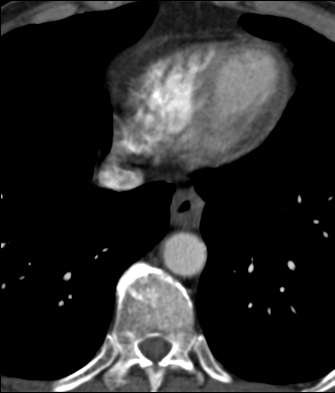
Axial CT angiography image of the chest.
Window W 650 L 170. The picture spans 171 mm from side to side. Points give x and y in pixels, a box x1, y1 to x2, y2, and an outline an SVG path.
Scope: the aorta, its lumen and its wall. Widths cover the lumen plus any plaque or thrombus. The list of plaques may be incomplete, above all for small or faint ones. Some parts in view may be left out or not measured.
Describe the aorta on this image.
Descending thoracic aorta outline M178 231L193 233L206 248L201 267L192 274L176 273L170 269L161 256L164 241L172 233Z: no aneurysm, dissection or stenosis, measuring 24 by 22 mm. Patent lumen: near 270 HU.